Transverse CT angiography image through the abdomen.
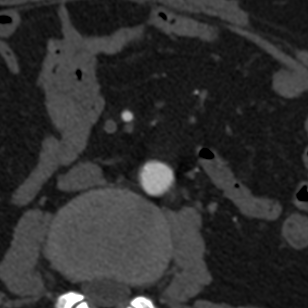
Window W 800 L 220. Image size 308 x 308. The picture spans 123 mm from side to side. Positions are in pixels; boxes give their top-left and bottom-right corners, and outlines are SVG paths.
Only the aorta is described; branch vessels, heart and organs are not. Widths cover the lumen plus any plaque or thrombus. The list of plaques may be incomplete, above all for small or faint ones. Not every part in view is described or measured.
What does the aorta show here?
Abdominal aorta: x1=139 y1=162 x2=173 y2=194
- finding: single lumen, without aneurysm or stenosis
- size: about 14 mm across